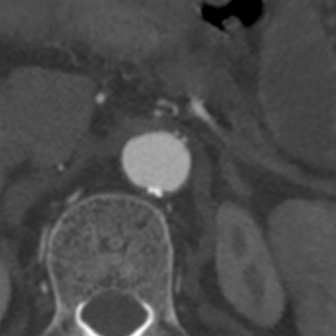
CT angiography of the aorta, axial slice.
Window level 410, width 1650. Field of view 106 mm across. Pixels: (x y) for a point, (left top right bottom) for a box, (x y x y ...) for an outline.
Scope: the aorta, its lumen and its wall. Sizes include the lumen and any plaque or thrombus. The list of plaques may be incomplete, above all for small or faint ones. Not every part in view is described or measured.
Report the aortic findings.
Aorta outline (170 129 180 129 189 136 189 171 176 190 163 199 155 199 127 177 122 168 122 150 133 136): not aneurysmal, dissected or narrowed, 23 x 21 mm. Wall calcification: (157 191), on the posterior side.